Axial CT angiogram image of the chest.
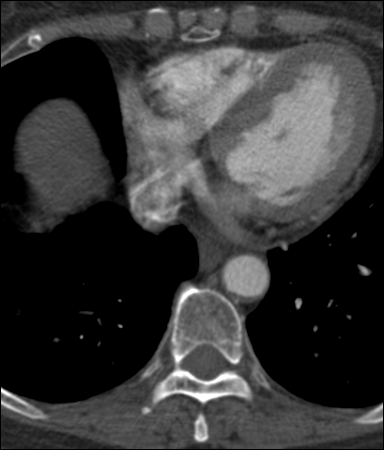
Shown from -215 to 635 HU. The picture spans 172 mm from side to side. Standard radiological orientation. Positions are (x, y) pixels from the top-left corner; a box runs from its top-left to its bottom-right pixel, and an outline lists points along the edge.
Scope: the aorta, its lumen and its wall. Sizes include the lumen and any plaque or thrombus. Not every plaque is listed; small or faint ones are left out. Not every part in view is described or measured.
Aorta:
Descending thoracic aorta (222, 257)-(266, 299): single lumen, without aneurysm or stenosis, diameter about 20 mm. Non-calcified plaque or thrombus: (232, 294), on the right posterior side, near 60 HU.
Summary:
No aneurysm, dissection or stenosis here. Atherosclerosis, with non-calcified plaque or thrombus.